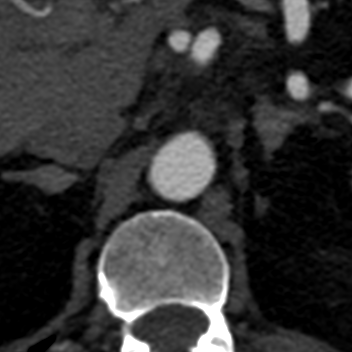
Transverse CT angiogram image through the aorta.
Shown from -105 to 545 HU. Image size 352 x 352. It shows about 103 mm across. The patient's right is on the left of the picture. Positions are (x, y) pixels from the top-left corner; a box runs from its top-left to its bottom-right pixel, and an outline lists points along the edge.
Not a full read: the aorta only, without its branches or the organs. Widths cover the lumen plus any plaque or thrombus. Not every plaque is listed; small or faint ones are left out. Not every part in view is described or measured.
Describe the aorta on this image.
Aorta outline (184, 134) (196, 134) (208, 146) (212, 174) (195, 195) (168, 197) (151, 180) (151, 167) (156, 155): no aneurysm, dissection or stenosis, measuring 20 by 17 mm. Lumen: near 320 HU.